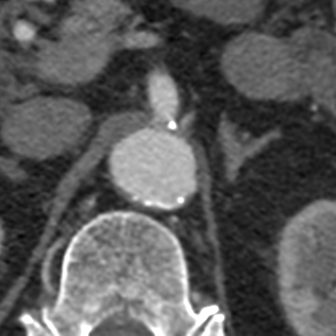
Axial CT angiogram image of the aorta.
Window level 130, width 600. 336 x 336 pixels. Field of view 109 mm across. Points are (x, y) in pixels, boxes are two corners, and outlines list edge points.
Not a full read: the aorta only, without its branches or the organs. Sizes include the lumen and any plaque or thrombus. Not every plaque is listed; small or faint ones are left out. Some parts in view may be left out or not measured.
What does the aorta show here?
Aorta (112, 124)-(201, 210): no aneurysm, dissection or stenosis, about 28 mm across. Calcified plaque: (180, 200), on the posterior side.